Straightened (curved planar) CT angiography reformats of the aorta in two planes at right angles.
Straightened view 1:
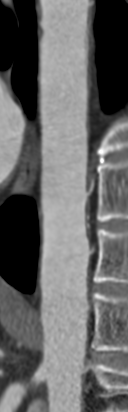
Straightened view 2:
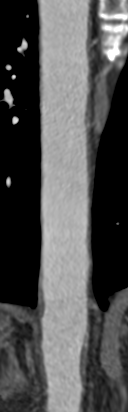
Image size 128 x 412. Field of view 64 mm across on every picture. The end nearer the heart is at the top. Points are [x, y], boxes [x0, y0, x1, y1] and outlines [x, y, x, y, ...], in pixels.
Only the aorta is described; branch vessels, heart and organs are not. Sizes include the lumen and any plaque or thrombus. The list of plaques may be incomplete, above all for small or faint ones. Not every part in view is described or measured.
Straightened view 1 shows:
Aorta from the descending thoracic part to the abdominal part outline [39, 0, 90, 0, 85, 125, 88, 190, 85, 234, 89, 253, 85, 270, 86, 337, 83, 367, 79, 374, 80, 411, 50, 411, 49, 382, 44, 379, 39, 82, 42, 11]: single lumen, without aneurysm or stenosis, up to about 24 mm wide on this picture.
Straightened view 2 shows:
Aorta from the descending thoracic part to the abdominal part outline [38, 0, 90, 2, 86, 40, 90, 42, 86, 47, 90, 118, 86, 129, 87, 317, 85, 375, 77, 411, 50, 411, 45, 357, 42, 352, 32, 354, 43, 349, 44, 329, 38, 307, 44, 277]: single lumen, without aneurysm or stenosis, up to about 24 mm wide on this picture. Non-calcified plaque or thrombus: [42, 306]; [82, 373].
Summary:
No aneurysm, dissection or stenosis here. Atherosclerosis, with non-calcified plaque or thrombus.